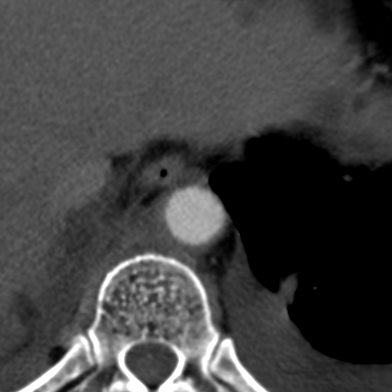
Transverse CT angiogram image through the aorta.
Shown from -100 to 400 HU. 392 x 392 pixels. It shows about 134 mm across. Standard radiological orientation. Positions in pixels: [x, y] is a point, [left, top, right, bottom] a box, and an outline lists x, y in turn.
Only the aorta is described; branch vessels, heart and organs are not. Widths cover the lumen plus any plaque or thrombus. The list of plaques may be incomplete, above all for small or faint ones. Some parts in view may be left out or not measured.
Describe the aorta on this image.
Aorta [166, 187, 220, 241]: no aneurysm, dissection or stenosis, diameter about 19 mm.